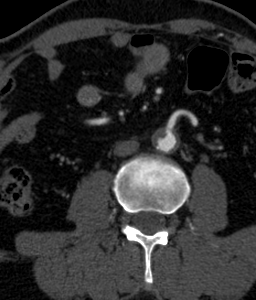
CT angiogram of the abdomen, axial slice.
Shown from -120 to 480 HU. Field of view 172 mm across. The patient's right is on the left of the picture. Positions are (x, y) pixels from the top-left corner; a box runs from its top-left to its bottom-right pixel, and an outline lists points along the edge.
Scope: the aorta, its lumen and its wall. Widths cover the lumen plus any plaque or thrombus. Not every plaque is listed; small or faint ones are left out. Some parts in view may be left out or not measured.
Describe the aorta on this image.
Abdominal aorta: (152, 127)-(179, 152)
- finding: luminal narrowing
- size: diameter about 18 mm
- contrast-filled lumen: outline (167, 129) (169, 129) (174, 139) (173, 146) (166, 151) (157, 147) (159, 145) (159, 139) (163, 139) (168, 134) (166, 132), taking 40% of the vessel's area, near 310 HU
- non-calcified plaque or thrombus: outline (161, 127) (167, 128) (165, 131) (166, 135) (158, 139) (158, 145) (155, 147) (152, 142) (152, 136) (154, 132), along the right anterior wall, near 50 HU